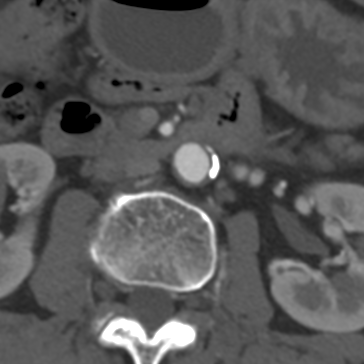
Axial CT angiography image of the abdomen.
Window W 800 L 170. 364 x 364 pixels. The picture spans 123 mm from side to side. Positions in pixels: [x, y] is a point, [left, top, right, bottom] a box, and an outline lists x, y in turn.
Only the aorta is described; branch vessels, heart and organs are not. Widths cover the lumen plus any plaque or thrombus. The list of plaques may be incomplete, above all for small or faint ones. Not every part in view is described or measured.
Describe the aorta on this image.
Abdominal aorta outline [195, 142, 204, 142, 213, 149, 217, 173, 201, 187, 185, 187, 176, 178, 176, 155, 183, 146]: not aneurysmal, dissected or narrowed, about 15 mm across. Patent lumen: [192, 163], about 340 HU. Calcified plaque: [213, 172], on the left side.